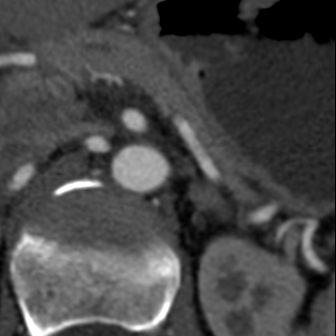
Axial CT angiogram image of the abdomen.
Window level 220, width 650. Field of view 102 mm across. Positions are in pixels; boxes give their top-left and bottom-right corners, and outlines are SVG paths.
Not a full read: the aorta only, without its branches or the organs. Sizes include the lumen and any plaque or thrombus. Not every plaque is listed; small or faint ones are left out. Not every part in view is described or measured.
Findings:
Abdominal aorta x1=114 y1=147 x2=166 y2=190: single lumen, without aneurysm or stenosis, 16 x 13 mm.
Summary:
No aneurysm, dissection or stenosis here.